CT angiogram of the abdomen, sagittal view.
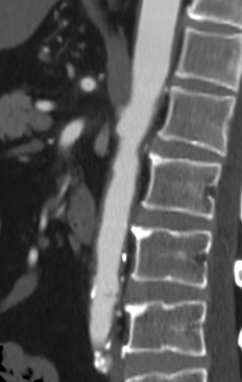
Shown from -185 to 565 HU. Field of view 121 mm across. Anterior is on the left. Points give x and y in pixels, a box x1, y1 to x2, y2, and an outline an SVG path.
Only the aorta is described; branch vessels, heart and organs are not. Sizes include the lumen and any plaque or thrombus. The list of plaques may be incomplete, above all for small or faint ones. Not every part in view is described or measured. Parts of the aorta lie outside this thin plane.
FINDINGS
Aorta from the descending thoracic part to the abdominal part outline M143 0L180 2L168 72L137 149L138 168L122 244L126 254L121 264L122 295L108 333L110 363H94L88 314L91 256L96 255L103 204L121 141L116 125L131 98Z: not aneurysmal, dissected or narrowed, up to about 18 mm wide on this picture. Non-calcified wall material: (x=94, y=262); (x=116, y=308). Wall calcification: (x=93, y=294); (x=97, y=363); (x=108, y=345); (x=124, y=257).
Summary:
No aneurysm, dissection or stenosis here. Atherosclerosis, with calcified and non-calcified wall material.